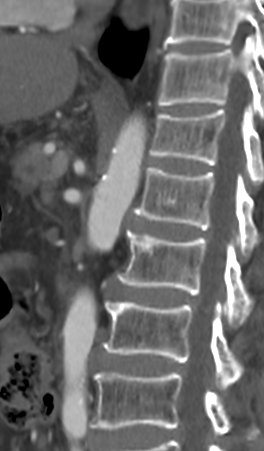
Sagittal CT angiography reformat of the abdominal aorta.
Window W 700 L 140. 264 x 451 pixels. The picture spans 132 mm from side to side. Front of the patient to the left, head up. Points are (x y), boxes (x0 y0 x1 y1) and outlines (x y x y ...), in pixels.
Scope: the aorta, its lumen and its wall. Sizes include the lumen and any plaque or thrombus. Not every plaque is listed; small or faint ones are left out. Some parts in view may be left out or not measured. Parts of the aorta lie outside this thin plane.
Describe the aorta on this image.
Abdominal aorta outline (130 123 142 125 142 152 138 165 137 184 119 221 118 234 109 247 97 247 91 242 90 237 91 208 103 175 108 172 111 164 113 157 111 148 116 147 123 130): no aneurysm, dissection or stenosis, up to about 17 mm wide on this picture. Wall calcification: (104 177).
Abdominal aorta (64 296 95 434): single lumen, without aneurysm or stenosis, up to about 14 mm wide on this picture.